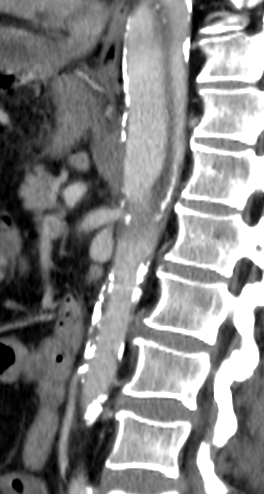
CT angiogram of the abdomen, sagittal view.
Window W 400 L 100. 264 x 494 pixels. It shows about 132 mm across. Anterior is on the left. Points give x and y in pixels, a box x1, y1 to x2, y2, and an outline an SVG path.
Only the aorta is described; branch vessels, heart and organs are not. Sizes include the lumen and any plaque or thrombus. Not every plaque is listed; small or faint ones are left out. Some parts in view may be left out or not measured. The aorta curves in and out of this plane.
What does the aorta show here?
Aorta from the descending thoracic part to the abdominal part outline M142 0H191L193 46L185 70L179 186L163 203L147 266L138 269L116 261L115 253L124 229L116 210L125 196L120 175L126 143L119 138L127 108L125 20Z: dissected, with a true and a false lumen, up to about 33 mm wide on this picture. True lumen: outline M152 224L156 227L154 245L144 261L139 266L116 261L118 241L123 235L127 231L132 233L135 228L147 230Z; outline M161 0H184L186 15L189 19L181 47L186 75L184 122L180 136L183 143L182 153L173 148L172 141L174 100L171 97L173 92L170 90L172 80L169 68L170 17L164 10L165 7Z. False lumen: outline M144 1L152 10L154 30L160 37L168 121L165 158L150 187L146 206L140 208L130 202L122 190L132 75L127 70L128 32L131 15Z, near 190 HU. Non-calcified plaque or thrombus: outline M160 175H168L169 184L164 194H152L150 193L151 187Z. Calcified plaque: (x=123, y=136); (x=124, y=67); (x=128, y=218); (x=168, y=198); (x=187, y=44); (x=189, y=5).
Abdominal aorta outline M115 260L138 270L140 265L147 269L142 275L145 278L138 285L141 293L133 304L123 349L106 389L107 398L101 403L100 413L92 420H86L84 375L79 370L87 363L84 351L93 308Z: no aneurysm, dissection or stenosis, up to about 18 mm wide on this picture. Patent lumen: (x=111, y=335), near 170 HU. Non-calcified plaque or thrombus: (x=93, y=333); (x=105, y=304). Calcified plaque: (x=88, y=353); (x=95, y=410); (x=97, y=308); (x=111, y=277); (x=135, y=294); (x=141, y=271).